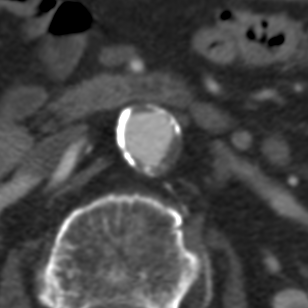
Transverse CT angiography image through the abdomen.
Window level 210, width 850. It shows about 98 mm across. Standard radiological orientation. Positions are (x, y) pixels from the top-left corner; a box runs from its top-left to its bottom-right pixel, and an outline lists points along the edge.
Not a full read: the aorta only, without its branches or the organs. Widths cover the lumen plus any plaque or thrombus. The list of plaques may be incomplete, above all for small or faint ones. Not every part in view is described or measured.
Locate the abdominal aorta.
Outline (146, 102) (161, 104) (178, 125) (176, 155) (155, 172) (144, 172) (133, 166) (122, 155) (116, 140) (120, 111) (125, 106).
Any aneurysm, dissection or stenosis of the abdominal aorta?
No aneurysm, dissection or stenosis.
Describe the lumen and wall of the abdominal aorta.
Patent lumen: outline (148, 108) (166, 113) (173, 137) (161, 160) (140, 164) (129, 150) (127, 129) (133, 113), about 320 HU. Non-calcified wall material: (173, 151), on the left posterior side. Calcified plaque: (124, 116), along the right wall; (177, 129), along the left anterior wall.
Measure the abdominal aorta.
About 21 mm across.